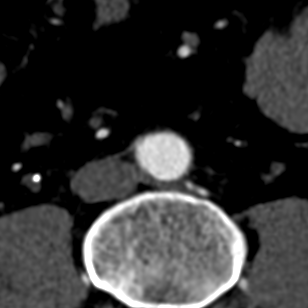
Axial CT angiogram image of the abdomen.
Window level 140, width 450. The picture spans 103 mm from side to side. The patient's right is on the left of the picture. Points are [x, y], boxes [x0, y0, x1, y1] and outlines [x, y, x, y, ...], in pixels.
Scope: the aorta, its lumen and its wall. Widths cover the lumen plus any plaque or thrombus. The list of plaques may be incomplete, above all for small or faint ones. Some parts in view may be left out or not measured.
FINDINGS
Abdominal aorta outline [158, 133, 171, 133, 188, 148, 186, 170, 176, 178, 157, 178, 137, 158, 137, 146, 146, 137]: no aneurysm, dissection or stenosis, short axis about 15 mm (oblique cut).
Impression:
No aneurysm, dissection or stenosis here.